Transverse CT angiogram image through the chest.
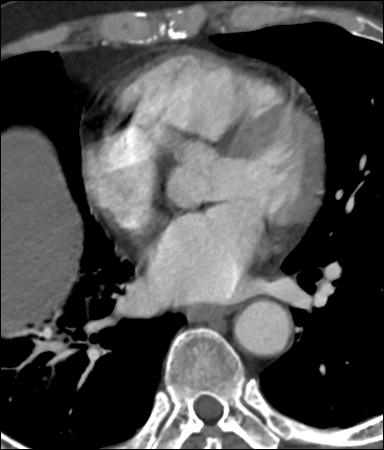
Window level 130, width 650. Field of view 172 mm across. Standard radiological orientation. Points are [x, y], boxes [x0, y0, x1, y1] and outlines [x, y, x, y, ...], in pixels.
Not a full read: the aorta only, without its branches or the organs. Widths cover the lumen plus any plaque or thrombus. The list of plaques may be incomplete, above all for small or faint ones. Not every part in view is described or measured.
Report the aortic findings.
Descending aorta outline [258, 302, 273, 303, 290, 314, 291, 337, 279, 350, 272, 353, 249, 350, 237, 336, 237, 321, 249, 306]: single lumen, without aneurysm or stenosis, measuring 25 by 23 mm. Lumen: about 250 HU.